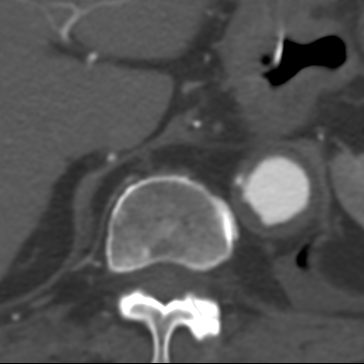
CT angiogram of the aorta, axial slice.
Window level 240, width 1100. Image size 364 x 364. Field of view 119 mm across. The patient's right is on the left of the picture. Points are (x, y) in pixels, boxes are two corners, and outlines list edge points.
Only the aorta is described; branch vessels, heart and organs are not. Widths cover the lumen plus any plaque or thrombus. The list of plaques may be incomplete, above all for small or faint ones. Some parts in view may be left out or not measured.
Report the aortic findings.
Aorta: outline (260, 149) (286, 149) (299, 155) (313, 176) (315, 212) (309, 224) (291, 236) (268, 236) (251, 228) (235, 201) (233, 174) (239, 161)
- finding: mildly dilated
- size: diameter about 29 mm
- contrast-filled lumen: outline (272, 157) (284, 157) (303, 172) (307, 180) (307, 199) (305, 205) (286, 220) (267, 223) (245, 199) (244, 185) (251, 174), about 530 HU
- non-calcified plaque or thrombus: outline (260, 149) (286, 149) (299, 155) (313, 180) (308, 181) (304, 172) (284, 156) (264, 160) (250, 175) (236, 175) (239, 161), on the anterior side; outline (234, 182) (242, 185) (244, 199) (268, 225) (286, 221) (301, 210) (309, 191) (315, 194) (315, 212) (303, 230) (291, 236) (268, 236) (245, 222) (235, 201), along the posterior wall